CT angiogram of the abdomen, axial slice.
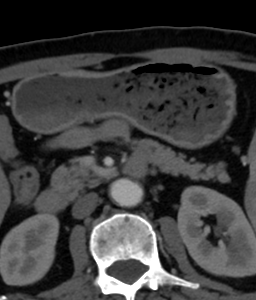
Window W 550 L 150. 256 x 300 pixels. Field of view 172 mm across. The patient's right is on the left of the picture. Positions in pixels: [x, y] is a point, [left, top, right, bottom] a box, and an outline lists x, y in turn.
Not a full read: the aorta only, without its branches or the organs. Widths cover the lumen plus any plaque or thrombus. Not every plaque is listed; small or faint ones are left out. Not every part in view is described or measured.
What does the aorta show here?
Abdominal aorta: [109, 176, 145, 208]
- finding: not aneurysmal, dissected or narrowed
- size: measuring 25 by 22 mm
- contrast-filled lumen: outline [121, 179, 130, 181, 141, 190, 139, 199, 134, 204, 120, 204, 113, 197, 113, 185]
- non-calcified plaque or thrombus: [114, 202], on the right side; [135, 181], on the left anterior side